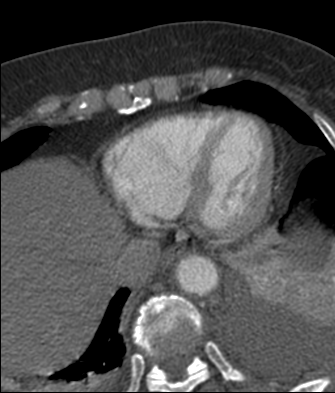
Axial CT angiography image of the chest.
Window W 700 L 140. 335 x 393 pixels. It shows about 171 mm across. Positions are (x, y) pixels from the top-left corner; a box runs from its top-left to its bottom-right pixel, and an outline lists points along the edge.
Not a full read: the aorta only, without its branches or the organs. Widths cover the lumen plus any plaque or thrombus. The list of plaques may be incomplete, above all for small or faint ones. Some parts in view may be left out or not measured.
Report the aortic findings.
Descending thoracic aorta (178, 257)-(216, 292): single lumen, without aneurysm or stenosis, measuring 20 by 18 mm. Patent lumen: near 260 HU.